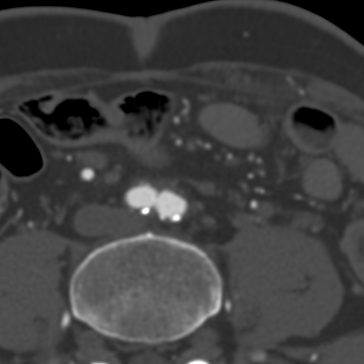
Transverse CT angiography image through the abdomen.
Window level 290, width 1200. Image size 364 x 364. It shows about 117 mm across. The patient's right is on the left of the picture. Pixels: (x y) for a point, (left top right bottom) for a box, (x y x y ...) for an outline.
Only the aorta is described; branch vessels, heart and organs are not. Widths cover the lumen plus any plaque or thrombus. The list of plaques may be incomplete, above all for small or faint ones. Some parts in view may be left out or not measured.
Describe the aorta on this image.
Abdominal aorta: outline (138 183 149 183 156 191 173 191 184 200 184 213 177 220 140 213 127 202 127 192)
- finding: not aneurysmal, dissected or narrowed
- size: at or near the bifurcation, short axis about 9 mm
- patent lumen: outline (136 185 173 191 184 200 184 210 165 213 149 203 132 207 127 202 127 192), near 610 HU
- wall calcification: (145 210)